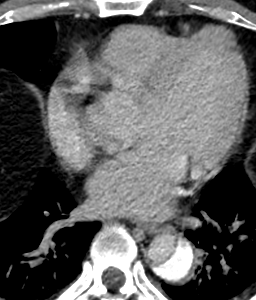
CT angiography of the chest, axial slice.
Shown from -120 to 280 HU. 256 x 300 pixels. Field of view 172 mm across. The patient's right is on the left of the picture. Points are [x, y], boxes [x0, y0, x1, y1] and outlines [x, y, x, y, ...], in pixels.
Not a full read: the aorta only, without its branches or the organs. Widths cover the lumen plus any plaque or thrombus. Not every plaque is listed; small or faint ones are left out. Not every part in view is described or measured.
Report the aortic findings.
[{"segment": "descending aorta", "location": "[147, 230, 195, 282]", "finding": "dissection", "size": "measuring 37 by 32 mm", "true lumen": "outline [167, 234, 174, 236, 172, 245, 176, 249, 175, 252, 168, 254, 164, 260, 155, 262, 149, 257, 148, 251, 155, 244, 154, 241, 156, 238], on the right anterior side", "false lumen": "outline [180, 238, 188, 242, 191, 247, 193, 255, 192, 262, 188, 272, 183, 277, 175, 281, 168, 280, 156, 274, 152, 267, 157, 267, 159, 264, 168, 261, 175, 254, 177, 242], on the left posterior side, about 310 HU", "non-calcified plaque or thrombus": "outline [164, 230, 177, 231, 187, 239, 184, 240, 179, 237, 175, 247, 173, 245, 175, 236, 168, 233, 162, 234, 154, 238, 148, 250, 147, 247, 150, 240, 157, 233], along the anterior wall"}]